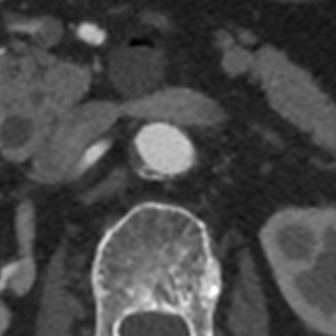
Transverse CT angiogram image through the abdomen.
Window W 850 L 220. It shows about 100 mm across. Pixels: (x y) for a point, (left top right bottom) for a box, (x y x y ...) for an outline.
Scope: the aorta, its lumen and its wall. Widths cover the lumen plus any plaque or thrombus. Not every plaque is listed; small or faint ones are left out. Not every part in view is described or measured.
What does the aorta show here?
Abdominal aorta: outline (152 124 175 128 189 142 189 161 162 183 143 181 130 163 132 140)
- finding: not aneurysmal, dissected or narrowed
- size: 18 x 17 mm
- lumen: outline (153 124 175 128 189 142 188 161 179 170 157 170 145 160 136 140 144 128)
- non-calcified plaque or thrombus: outline (132 142 154 170 149 176 137 172 130 163), on the right side